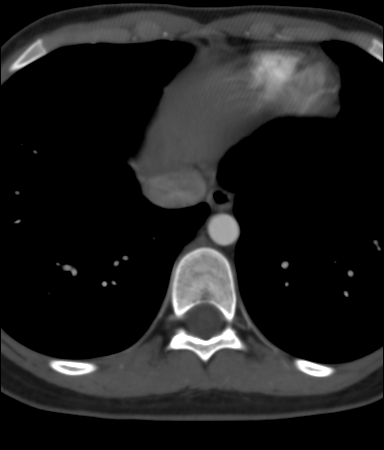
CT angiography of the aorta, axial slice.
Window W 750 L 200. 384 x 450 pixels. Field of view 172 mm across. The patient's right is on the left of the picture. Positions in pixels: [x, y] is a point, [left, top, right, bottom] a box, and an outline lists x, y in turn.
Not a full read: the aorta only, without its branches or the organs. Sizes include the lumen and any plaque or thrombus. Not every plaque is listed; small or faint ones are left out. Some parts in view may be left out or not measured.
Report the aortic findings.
Aorta [210, 216, 236, 243]: no aneurysm, dissection or stenosis, about 12 mm across.